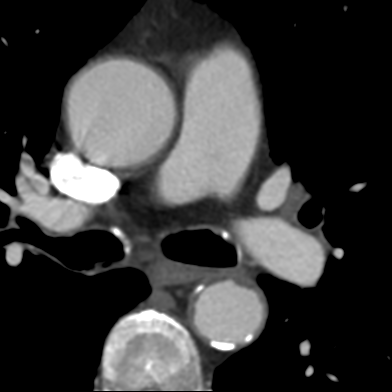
Axial CT angiogram image of the chest.
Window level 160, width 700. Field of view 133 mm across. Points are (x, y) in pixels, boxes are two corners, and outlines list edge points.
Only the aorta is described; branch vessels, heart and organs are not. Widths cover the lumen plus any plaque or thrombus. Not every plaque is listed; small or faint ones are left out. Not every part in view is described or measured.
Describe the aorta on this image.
Ascending aorta: (67, 55)-(173, 164)
- finding: borderline calibre; not dissected or narrowed
- size: about 38 mm across
- lumen: about 270 HU
Descending aorta: (186, 272)-(266, 352)
- finding: not aneurysmal, dissected or narrowed
- size: measuring 27 by 27 mm
- lumen: outline (225, 282) (251, 291) (260, 304) (258, 325) (244, 340) (233, 344) (228, 338) (223, 342) (211, 340) (196, 324) (199, 295) (208, 287)
- non-calcified plaque or thrombus: (191, 313), on the right side; (237, 280), on the anterior side
- calcified plaque: (199, 288), along the right anterior wall; (223, 346), on the posterior side; (248, 338), on the left posterior side